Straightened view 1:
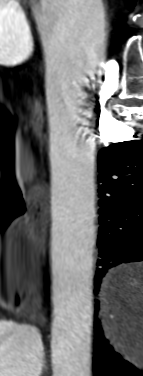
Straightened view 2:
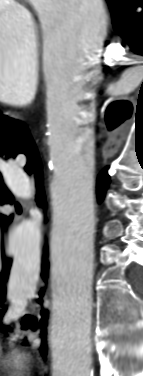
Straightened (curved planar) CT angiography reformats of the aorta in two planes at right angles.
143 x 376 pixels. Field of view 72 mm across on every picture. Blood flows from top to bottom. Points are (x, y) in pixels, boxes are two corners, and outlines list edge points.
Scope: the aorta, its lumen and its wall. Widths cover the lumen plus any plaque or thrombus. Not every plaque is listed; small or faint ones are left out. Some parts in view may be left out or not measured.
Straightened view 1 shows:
Aorta from the ascending part to the descending thoracic part: (38, 0)-(107, 375)
- finding: not aneurysmal, dissected or narrowed
- size: greatest width here about 32 mm
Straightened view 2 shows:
Aorta from the ascending part to the descending thoracic part: outline (25, 0) (102, 0) (107, 19) (98, 65) (103, 81) (97, 102) (97, 92) (94, 97) (92, 190) (96, 220) (92, 237) (94, 265) (90, 322) (93, 375) (52, 375) (49, 342) (50, 307) (54, 296) (50, 254) (52, 176) (47, 167) (44, 49) (40, 19)
- finding: not aneurysmal, dissected or narrowed
- size: greatest width here about 31 mm
- calcified plaque: (48, 133); (50, 165)
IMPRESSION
No aneurysm, dissection or stenosis here. Atherosclerosis, with aortic wall calcification.